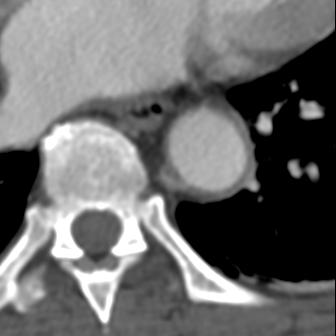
Transverse CT angiography image through the chest.
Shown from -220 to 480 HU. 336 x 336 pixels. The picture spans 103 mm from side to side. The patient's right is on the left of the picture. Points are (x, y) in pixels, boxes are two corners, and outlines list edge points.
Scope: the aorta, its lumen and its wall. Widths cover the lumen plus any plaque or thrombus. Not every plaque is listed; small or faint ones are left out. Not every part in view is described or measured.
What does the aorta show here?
Descending aorta outline (198, 111) (225, 117) (245, 146) (245, 168) (230, 186) (220, 191) (189, 184) (169, 155) (169, 135) (174, 126): not aneurysmal, dissected or narrowed, measuring 26 by 22 mm. Contrast-filled lumen: near 250 HU.